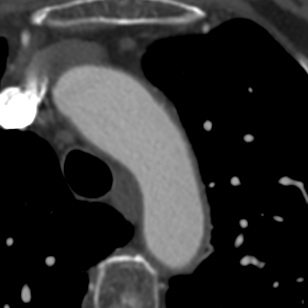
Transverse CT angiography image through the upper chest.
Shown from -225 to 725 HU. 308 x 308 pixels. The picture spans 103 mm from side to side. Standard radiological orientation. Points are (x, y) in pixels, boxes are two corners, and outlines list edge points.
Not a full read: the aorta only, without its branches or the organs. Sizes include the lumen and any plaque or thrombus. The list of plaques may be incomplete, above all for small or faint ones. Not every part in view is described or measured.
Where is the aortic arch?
Outline (81, 67) (122, 73) (144, 87) (160, 91) (173, 104) (179, 116) (177, 132) (189, 160) (201, 208) (199, 244) (186, 261) (166, 263) (151, 250) (145, 236) (145, 198) (137, 176) (75, 126) (59, 106) (55, 89) (61, 77).
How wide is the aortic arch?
Cut lengthwise, about 26 mm wide.
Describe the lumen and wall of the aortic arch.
Lumen: near 360 HU. Non-calcified wall material: outline (148, 87) (160, 91) (173, 104) (179, 116) (177, 126) (153, 101), near 50 HU.
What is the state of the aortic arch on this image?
No aneurysm, dissection or stenosis.